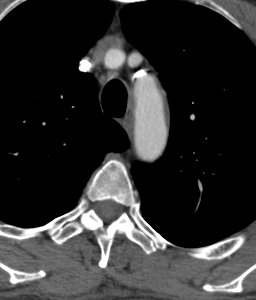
CT angiogram of the upper chest, axial slice.
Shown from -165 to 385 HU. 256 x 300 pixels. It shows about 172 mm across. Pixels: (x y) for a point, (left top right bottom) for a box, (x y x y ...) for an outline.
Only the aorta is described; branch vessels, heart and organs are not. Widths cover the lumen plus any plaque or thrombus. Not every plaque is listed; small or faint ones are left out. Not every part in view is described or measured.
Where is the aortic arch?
(132 70 166 159).
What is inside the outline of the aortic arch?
Patent lumen: about 220 HU. Calcified plaque: (139 73).
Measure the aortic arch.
Cut lengthwise, about 21 mm wide.
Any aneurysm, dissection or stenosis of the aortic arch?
Single lumen, without aneurysm or stenosis.